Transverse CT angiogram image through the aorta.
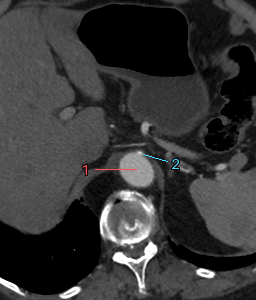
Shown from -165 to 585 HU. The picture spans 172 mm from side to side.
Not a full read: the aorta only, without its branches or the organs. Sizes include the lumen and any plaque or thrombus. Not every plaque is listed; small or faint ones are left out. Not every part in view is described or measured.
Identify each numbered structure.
1. Lumen of the aorta.
2. Wall calcification in the aorta.
No aneurysm, dissection or stenosis here. Atherosclerosis, with aortic wall calcification.